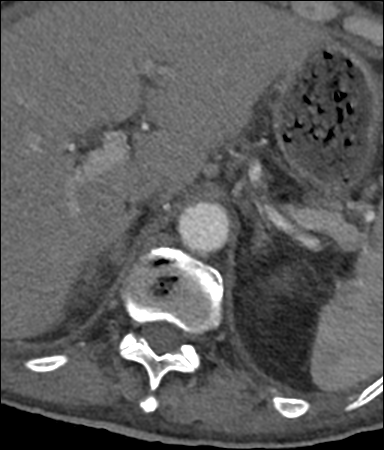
Axial CT angiogram image of the aorta.
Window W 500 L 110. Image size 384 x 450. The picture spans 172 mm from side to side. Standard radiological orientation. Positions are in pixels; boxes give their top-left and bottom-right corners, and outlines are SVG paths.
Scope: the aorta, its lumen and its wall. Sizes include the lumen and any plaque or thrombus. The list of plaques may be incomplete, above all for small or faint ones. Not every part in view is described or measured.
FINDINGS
Aorta x1=179 y1=203 x2=228 y2=251: no aneurysm, dissection or stenosis, diameter about 22 mm. Contrast-filled lumen: near 200 HU.
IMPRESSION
No aneurysm, dissection or stenosis here.